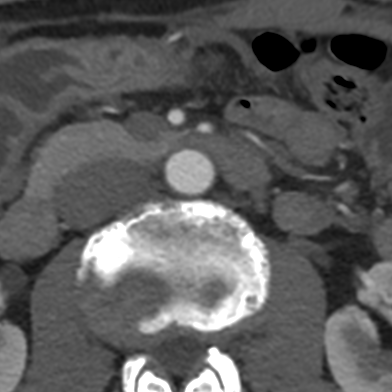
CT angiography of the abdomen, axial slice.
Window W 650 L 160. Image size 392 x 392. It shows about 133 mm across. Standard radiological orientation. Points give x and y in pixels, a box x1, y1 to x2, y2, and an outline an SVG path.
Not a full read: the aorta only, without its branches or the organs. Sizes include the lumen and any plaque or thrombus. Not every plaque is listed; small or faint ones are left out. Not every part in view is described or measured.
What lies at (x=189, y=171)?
Contrast-filled lumen of the abdominal aorta.
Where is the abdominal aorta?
Outline M180 151H196L212 165V180L203 191L186 193L168 181L166 163Z.
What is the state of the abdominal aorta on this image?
Unremarkable.
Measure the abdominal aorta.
Measuring 16 by 15 mm.
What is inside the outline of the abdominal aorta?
Contrast-filled lumen: near 280 HU.